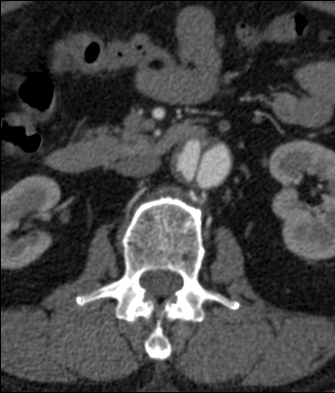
Transverse CT angiography image through the abdomen.
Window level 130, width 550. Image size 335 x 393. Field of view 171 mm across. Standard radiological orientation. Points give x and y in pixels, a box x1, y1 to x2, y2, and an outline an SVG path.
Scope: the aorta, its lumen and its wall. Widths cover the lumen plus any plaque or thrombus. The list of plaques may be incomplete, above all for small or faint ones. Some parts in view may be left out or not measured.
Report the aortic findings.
[{"segment": "abdominal aorta", "location": "outline M191 138L206 139L226 148L227 172L216 184L191 185L177 176L173 167L174 152L183 141Z", "finding": "dissected, with a true and a false lumen", "size": "measuring 30 by 25 mm", "true lumen": "(x=188, y=160), on the right side, about 230 HU", "false lumen": "(x=214, y=166), on the left side, near 230 HU", "non-calcified plaque or thrombus": "(x=179, y=150), on the right anterior side; (x=180, y=176), on the right posterior side; (x=205, y=145), on the anterior side"}]